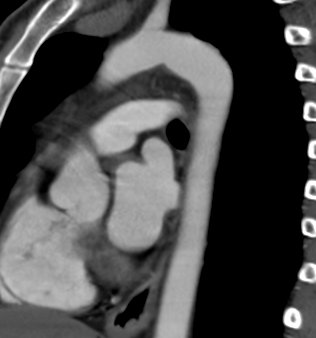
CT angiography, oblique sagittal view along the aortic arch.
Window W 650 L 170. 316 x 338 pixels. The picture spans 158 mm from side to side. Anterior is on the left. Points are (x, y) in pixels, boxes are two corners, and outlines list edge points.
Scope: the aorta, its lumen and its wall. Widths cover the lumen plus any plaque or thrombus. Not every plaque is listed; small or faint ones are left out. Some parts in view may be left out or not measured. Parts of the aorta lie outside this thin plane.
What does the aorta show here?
Ascending aorta: outline (81, 146) (82, 149) (84, 147) (92, 154) (97, 172) (103, 176) (103, 182) (107, 187) (106, 200) (53, 200) (52, 187) (61, 177) (69, 158) (80, 151)
- finding: normal
- size: cut off-center by this plane
Aorta from the arch to the diaphragm: outline (152, 19) (164, 20) (159, 28) (165, 33) (192, 37) (214, 49) (227, 65) (231, 81) (210, 168) (207, 216) (185, 337) (156, 337) (156, 333) (185, 222) (201, 97) (194, 84) (163, 62) (113, 82) (103, 81) (103, 67) (113, 49) (132, 39)
- finding: normal
- size: greatest width here about 19 mm